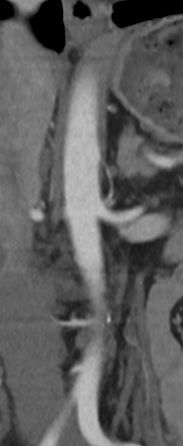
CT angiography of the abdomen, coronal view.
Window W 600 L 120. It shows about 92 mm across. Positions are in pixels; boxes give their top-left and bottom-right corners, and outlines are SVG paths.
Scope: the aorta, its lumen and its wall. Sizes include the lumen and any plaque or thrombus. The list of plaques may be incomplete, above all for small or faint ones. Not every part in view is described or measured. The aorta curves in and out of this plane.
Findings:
Aorta from the diaphragm to the abdominal part x1=65 y1=81 x2=100 y2=288: single lumen, without aneurysm or stenosis, greatest width here about 16 mm.
Abdominal aorta x1=74 y1=349 x2=100 y2=403: no aneurysm, dissection or stenosis, only partly in this plane.
Impression:
No aneurysm, dissection or stenosis here.